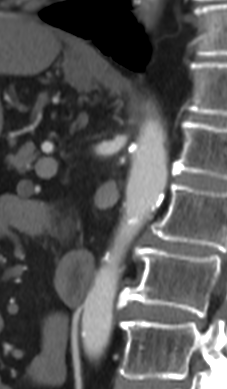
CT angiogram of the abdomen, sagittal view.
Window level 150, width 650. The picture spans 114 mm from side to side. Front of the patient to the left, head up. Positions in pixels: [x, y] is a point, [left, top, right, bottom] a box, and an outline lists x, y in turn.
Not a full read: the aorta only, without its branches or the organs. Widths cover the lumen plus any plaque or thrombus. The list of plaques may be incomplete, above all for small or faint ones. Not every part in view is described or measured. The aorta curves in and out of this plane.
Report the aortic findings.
Abdominal aorta outline [147, 123, 156, 123, 156, 127, 162, 133, 160, 143, 164, 155, 165, 181, 161, 201, 154, 211, 150, 211, 142, 218, 135, 230, 132, 230, 129, 235, 121, 235, 128, 213, 127, 192, 134, 166, 133, 150, 135, 144, 140, 141]: no aneurysm, dissection or stenosis, greatest width here about 18 mm. Wall calcification: [153, 207]; [161, 197].
Abdominal aorta [83, 269, 115, 350]: no aneurysm, dissection or stenosis, up to about 14 mm wide on this picture.